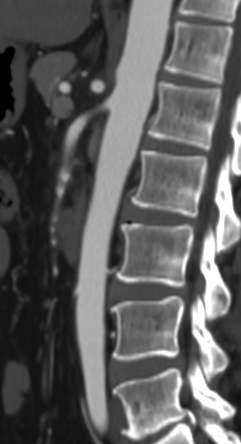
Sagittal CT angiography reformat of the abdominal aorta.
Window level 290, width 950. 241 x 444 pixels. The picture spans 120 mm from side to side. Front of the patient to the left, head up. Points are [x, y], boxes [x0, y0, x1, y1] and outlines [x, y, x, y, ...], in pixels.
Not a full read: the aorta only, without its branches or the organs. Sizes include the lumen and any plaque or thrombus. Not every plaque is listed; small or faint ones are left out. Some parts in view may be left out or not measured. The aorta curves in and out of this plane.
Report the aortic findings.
Aorta from the descending thoracic part to the abdominal part outline [133, 0, 172, 0, 168, 17, 171, 22, 155, 74, 152, 100, 122, 185, 109, 236, 102, 307, 103, 388, 83, 369, 77, 304, 73, 298, 77, 294, 82, 237, 93, 197, 98, 157, 110, 115, 107, 102, 115, 88, 117, 68, 124, 54]: single lumen, without aneurysm or stenosis, greatest width here about 20 mm.